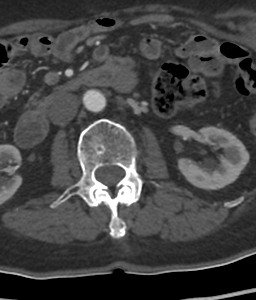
Axial CT angiogram image of the abdomen.
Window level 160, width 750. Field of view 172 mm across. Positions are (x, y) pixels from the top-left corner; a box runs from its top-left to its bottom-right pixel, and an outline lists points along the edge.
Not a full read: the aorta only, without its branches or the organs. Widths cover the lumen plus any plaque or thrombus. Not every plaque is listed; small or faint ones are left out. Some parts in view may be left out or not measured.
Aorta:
Abdominal aorta outline (89, 90) (98, 91) (104, 97) (105, 104) (100, 110) (91, 110) (85, 106) (83, 97): not aneurysmal, dissected or narrowed, 16 x 14 mm.
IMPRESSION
No aneurysm, dissection or stenosis here.